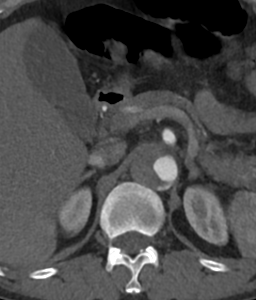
Transverse CT angiogram image through the aorta.
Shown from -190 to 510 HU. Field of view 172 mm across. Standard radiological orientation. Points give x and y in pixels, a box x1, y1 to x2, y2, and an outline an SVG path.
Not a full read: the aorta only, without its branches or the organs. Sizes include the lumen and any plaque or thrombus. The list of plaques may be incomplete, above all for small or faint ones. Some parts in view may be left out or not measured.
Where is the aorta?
x1=132 y1=142 x2=176 y2=186.
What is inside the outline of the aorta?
True lumen: outline M166 156L171 158L176 166V175L170 181L162 179L154 169L155 162L159 158Z, on the left side. False lumen: (x=144, y=161), near 60 HU.
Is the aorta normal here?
Dissection, with two lumens.
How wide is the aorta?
Diameter about 31 mm.